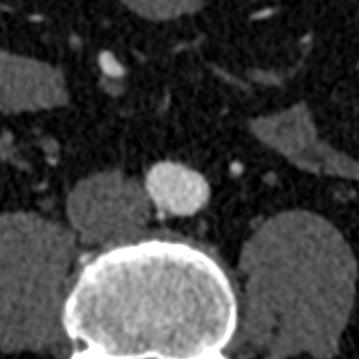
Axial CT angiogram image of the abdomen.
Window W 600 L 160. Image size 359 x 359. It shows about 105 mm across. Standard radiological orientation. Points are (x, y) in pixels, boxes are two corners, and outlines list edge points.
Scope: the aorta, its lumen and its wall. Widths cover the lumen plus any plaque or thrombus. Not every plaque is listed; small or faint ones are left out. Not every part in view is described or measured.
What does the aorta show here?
Abdominal aorta (147, 165)-(206, 212): normal, about 13 mm wide, cut at a slant.